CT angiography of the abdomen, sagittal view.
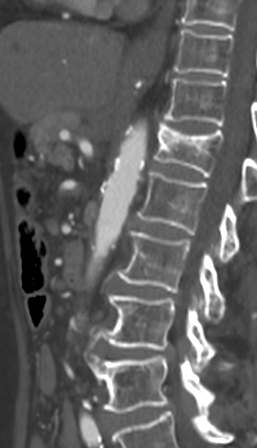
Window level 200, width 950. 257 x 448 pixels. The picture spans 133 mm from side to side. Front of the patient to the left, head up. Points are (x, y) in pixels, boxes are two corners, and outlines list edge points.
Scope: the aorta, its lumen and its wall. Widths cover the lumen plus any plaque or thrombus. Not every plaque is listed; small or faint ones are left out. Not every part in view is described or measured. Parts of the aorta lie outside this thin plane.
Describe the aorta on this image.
[{"segment": "abdominal aorta", "location": "outline (138, 123) (145, 123) (146, 128) (143, 174) (113, 248) (100, 259) (93, 259) (90, 248) (96, 237) (101, 205) (99, 191) (111, 174) (107, 166) (119, 155) (128, 130)", "finding": "not aneurysmal, dissected or narrowed", "size": "greatest width here about 17 mm", "calcified plaque": "(118, 161); (142, 163)"}]